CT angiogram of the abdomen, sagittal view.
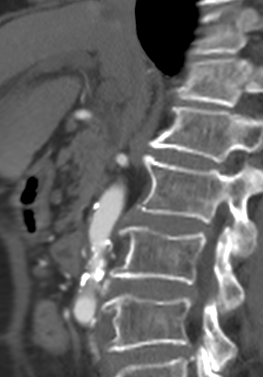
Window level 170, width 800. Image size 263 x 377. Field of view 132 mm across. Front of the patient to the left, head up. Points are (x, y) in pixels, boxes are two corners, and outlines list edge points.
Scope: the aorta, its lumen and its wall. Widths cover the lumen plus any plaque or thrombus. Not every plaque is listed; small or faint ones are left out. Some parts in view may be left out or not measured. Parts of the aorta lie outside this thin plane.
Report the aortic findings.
Abdominal aorta: outline (110, 187) (123, 188) (123, 205) (109, 234) (113, 248) (103, 257) (106, 262) (103, 283) (94, 295) (97, 326) (85, 329) (74, 316) (74, 302) (91, 257) (88, 230) (89, 219) (94, 213) (92, 208)
- finding: not aneurysmal, dissected or narrowed
- size: up to about 12 mm wide on this picture
- contrast-filled lumen: outline (89, 283) (93, 283) (95, 287) (93, 290) (96, 303) (94, 318) (88, 324) (82, 324) (74, 316) (74, 302) (82, 296); outline (110, 187) (123, 188) (123, 205) (109, 234) (110, 241) (105, 247) (109, 251) (98, 260) (98, 267) (90, 275) (88, 270) (91, 265) (87, 263) (91, 257) (88, 235) (92, 224) (90, 217) (99, 209) (98, 202) (103, 192)
- wall calcification: (85, 277); (96, 205)